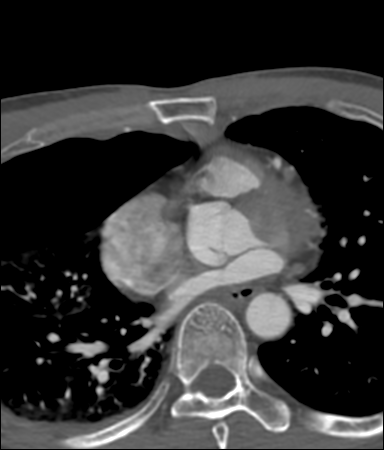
Transverse CT angiogram image through the chest.
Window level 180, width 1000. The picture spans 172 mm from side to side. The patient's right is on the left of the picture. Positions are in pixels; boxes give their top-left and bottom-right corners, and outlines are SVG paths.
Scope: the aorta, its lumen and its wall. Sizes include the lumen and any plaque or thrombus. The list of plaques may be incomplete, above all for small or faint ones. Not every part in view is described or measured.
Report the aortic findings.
Descending thoracic aorta x1=246 y1=294 x2=288 y2=336: unremarkable, about 19 mm across.